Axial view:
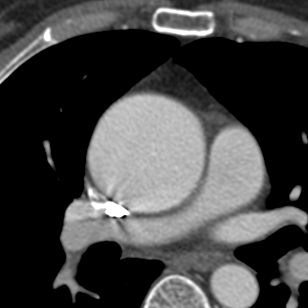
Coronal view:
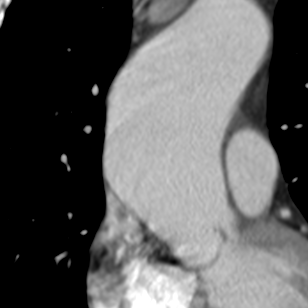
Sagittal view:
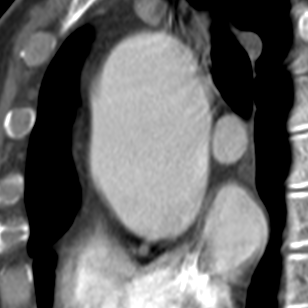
CT angiography close-ups of the aorta: axial, coronal and sagittal.
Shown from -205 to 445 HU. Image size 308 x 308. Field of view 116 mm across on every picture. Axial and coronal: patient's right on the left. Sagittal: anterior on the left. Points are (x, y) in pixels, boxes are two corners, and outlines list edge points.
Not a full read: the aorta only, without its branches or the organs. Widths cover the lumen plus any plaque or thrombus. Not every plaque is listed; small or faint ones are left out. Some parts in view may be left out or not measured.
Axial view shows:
[{"segment": "proximal ascending aorta", "location": "(89, 94)-(205, 212)", "finding": "aneurysmal dilatation", "size": "measuring 46 by 44 mm"},
{"segment": "descending aorta", "location": "(211, 264)-(257, 307)", "finding": "no aneurysm, dissection or stenosis", "size": "partly outside the picture", "lumen": "about 260 HU"}]
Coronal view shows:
[{"segment": "ascending aorta", "location": "(103, 0)-(270, 209)", "finding": "aneurysm", "size": "up to about 46 mm wide on this picture"}]
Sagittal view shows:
[{"segment": "ascending aorta", "location": "(90, 31)-(211, 210)", "finding": "aneurysm", "size": "greatest width here about 44 mm"}]
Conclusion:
Aneurysm of the ascending aorta.